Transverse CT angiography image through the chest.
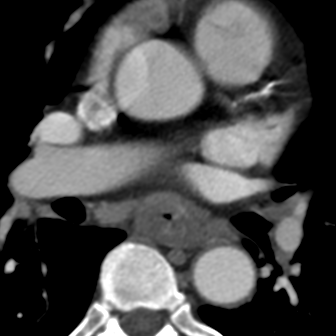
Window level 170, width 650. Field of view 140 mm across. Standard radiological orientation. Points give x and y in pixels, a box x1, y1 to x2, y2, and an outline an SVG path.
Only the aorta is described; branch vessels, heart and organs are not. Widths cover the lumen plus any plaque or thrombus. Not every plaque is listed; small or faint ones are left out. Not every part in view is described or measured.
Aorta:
Proximal ascending aorta outline M146 43L168 45L187 59L193 72V80L200 87V95L184 111L163 119H149L120 103L117 77L127 56L137 46Z: no aneurysm, dissection or stenosis, about 33 mm across. Contrast-filled lumen: near 260 HU.
Descending aorta outline M215 249H233L240 252L250 264V288L234 300H213L196 285L198 262Z: not aneurysmal, dissected or narrowed, measuring 24 by 22 mm. Contrast-filled lumen: near 300 HU.
Impression:
No aneurysm, dissection or stenosis here.